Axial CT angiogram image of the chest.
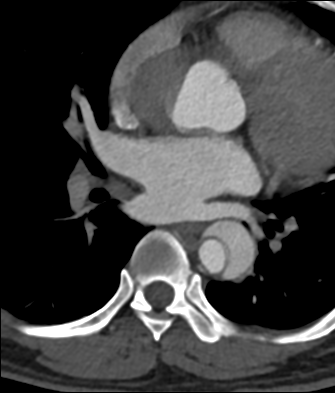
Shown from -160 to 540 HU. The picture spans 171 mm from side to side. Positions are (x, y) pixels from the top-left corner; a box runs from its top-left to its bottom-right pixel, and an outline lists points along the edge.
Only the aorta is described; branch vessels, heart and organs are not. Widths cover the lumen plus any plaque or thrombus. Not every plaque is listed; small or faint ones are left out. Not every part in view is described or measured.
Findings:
Descending aorta (199, 221)-(253, 278): dissection, measuring 29 by 28 mm. True lumen: (213, 254), along the right posterior wall, near 330 HU. False lumen: outline (218, 221) (239, 223) (253, 242) (252, 261) (236, 277) (225, 278) (223, 275) (231, 262) (228, 246) (219, 236) (204, 234), along the left anterior wall, about 270 HU.
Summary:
Dissection of the descending aorta.